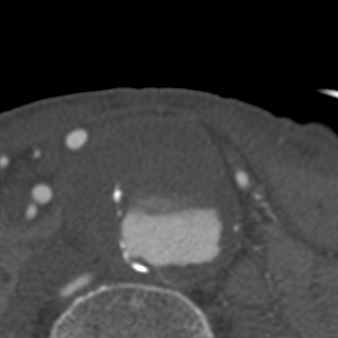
Transverse CT angiogram image through the abdomen.
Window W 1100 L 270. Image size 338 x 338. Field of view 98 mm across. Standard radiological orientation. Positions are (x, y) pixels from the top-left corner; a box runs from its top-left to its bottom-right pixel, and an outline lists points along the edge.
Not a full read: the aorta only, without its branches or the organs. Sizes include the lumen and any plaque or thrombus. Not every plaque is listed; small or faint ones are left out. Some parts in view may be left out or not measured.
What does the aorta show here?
Abdominal aorta (75, 119)-(242, 279): aneurysm, measuring 51 by 44 mm. Contrast-filled lumen: outline (189, 209) (210, 209) (219, 220) (217, 253) (207, 261) (154, 265) (141, 256) (131, 256) (121, 242) (121, 224) (129, 211) (157, 216), on the posterior side. Non-calcified wall material: (162, 166), nearly circumferential. Wall calcification: (117, 194), on the right side; (141, 268), along the right posterior wall.